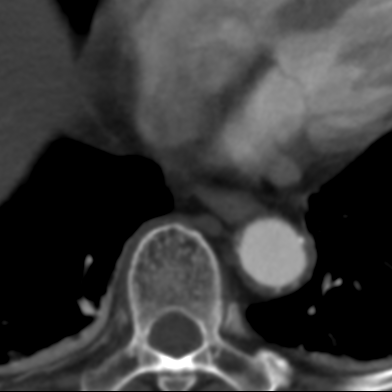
CT angiogram of the chest, axial slice.
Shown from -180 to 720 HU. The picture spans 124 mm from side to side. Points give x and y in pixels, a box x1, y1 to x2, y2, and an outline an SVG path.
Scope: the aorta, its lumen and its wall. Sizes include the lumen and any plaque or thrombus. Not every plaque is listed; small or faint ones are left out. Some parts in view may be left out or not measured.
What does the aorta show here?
[{"segment": "descending thoracic aorta", "location": "x1=238 y1=219 x2=308 y2=288", "finding": "not aneurysmal, dissected or narrowed", "size": "measuring 23 by 21 mm", "contrast-filled lumen": "about 390 HU"}]